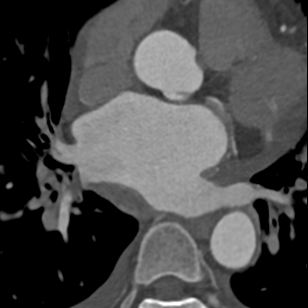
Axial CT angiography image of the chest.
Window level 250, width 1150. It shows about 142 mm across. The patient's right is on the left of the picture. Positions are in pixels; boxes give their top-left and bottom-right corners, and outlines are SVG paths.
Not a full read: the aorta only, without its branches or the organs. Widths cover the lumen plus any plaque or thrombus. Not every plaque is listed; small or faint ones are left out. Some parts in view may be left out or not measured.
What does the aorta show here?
[{"segment": "ascending aorta", "location": "x1=133 y1=30 x2=202 y2=99", "finding": "no aneurysm, dissection or stenosis", "size": "about 31 mm across"},
{"segment": "descending aorta", "location": "x1=211 y1=211 x2=255 y2=268", "finding": "normal", "size": "short axis about 21 mm (oblique cut)"}]